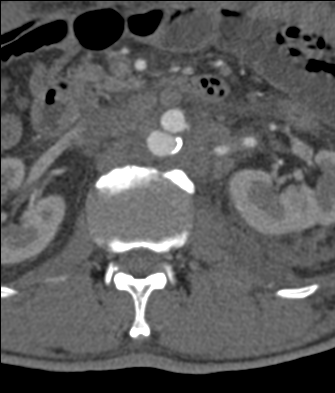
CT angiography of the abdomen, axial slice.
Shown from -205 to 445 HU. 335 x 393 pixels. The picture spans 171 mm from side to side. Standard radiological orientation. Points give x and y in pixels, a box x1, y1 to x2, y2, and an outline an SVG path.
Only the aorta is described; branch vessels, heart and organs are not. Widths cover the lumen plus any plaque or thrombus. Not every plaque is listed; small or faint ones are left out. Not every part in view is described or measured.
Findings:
Abdominal aorta x1=147 y1=110 x2=188 y2=155: dissection, measuring 25 by 20 mm. True lumen: outline M169 110H178L184 117L182 123L185 127L182 130L174 132L164 129L161 125L162 116Z, on the left anterior side. False lumen: (x=159, y=143), along the right posterior wall, about 250 HU. Non-calcified wall material: outline M157 117L160 118L163 130H153L148 134L149 124Z, on the right anterior side; (x=183, y=134), on the left side. Calcified plaque: (x=179, y=144), along the left posterior wall.
IMPRESSION
Dissection of the abdominal aorta. Aortic wall calcification.